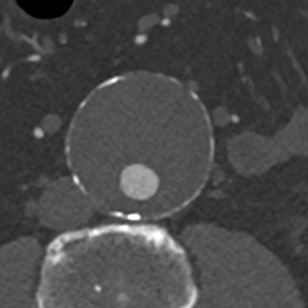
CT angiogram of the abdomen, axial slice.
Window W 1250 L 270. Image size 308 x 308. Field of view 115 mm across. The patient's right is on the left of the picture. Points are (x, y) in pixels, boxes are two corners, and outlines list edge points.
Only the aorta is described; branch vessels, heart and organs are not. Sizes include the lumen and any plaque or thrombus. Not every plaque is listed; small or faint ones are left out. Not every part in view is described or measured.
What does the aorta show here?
Abdominal aorta: (66, 74)-(210, 221)
- finding: aneurysmal dilatation
- size: diameter about 55 mm
- contrast-filled lumen: (139, 182), on the posterior side, about 400 HU
- non-calcified plaque or thrombus: (146, 126)
- calcified plaque: (76, 180), on the right posterior side; (113, 80), on the anterior side; (133, 216), along the posterior wall